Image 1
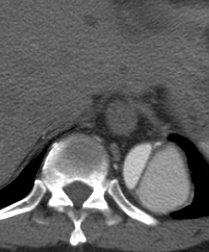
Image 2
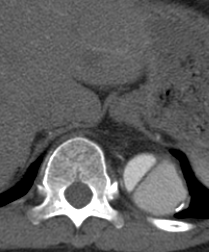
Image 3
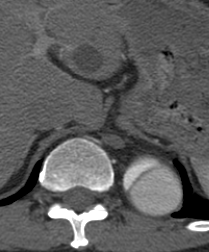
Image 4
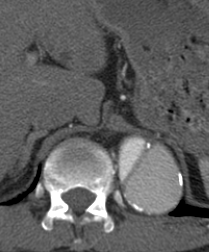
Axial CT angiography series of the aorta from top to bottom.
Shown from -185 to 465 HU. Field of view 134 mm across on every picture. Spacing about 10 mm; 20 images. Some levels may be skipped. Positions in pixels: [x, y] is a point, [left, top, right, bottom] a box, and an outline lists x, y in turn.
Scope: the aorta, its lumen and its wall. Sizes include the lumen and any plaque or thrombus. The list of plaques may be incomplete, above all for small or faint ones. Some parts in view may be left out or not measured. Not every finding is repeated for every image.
Image 2. Aorta [122, 151, 187, 217]: dissected and aneurysmal, measuring 46 by 38 mm. True lumen: [137, 168], on the right anterior side. False lumen: [162, 195], on the left posterior side, near 200 HU. Non-calcified wall material: [130, 195], on the right side; [160, 157], on the left anterior side. Calcified plaque: [178, 209], on the left posterior side.
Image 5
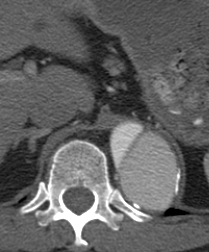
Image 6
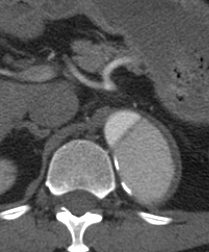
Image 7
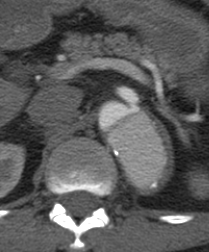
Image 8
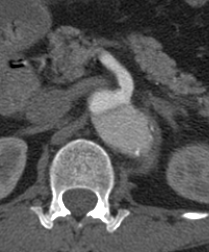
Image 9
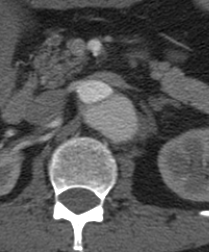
Image 5. Aorta [109, 120, 179, 211]: dissection, with two lumens, short axis about 43 mm (oblique cut). True lumen: [126, 129], on the right anterior side. False lumen: [140, 183], on the posterior side, near 190 HU. Non-calcified wall material: [116, 173], on the right side; [146, 128], on the anterior side. Calcified plaque: [130, 207], on the posterior side; [178, 177], along the left posterior wall.
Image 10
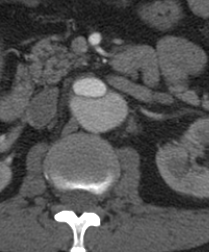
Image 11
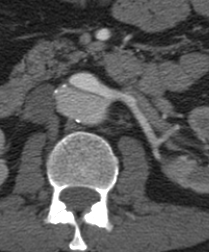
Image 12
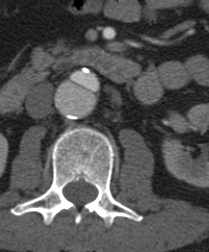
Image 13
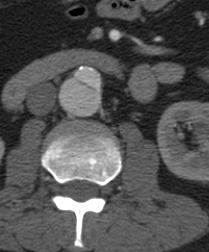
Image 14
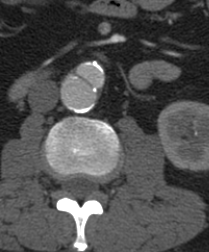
Image 11. Abdominal aorta [55, 71, 115, 126]: dissected, with a true and a false lumen, 38 x 34 mm. True lumen: [87, 82], on the left anterior side. False lumen: [89, 109], on the left posterior side, about 190 HU. Calcified plaque: [56, 91], along the right wall; [77, 120], along the posterior wall.
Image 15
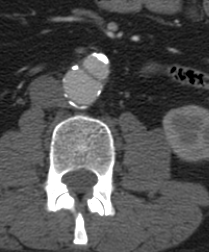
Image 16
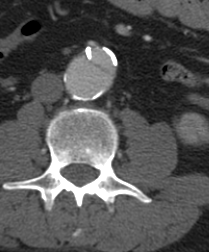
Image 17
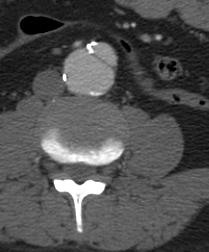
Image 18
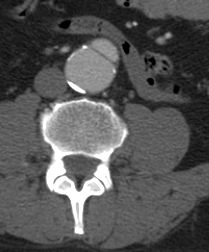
Image 17. Abdominal aorta [63, 41, 119, 97]: dissected, with a true and a false lumen, measuring 40 by 34 mm. True lumen: [104, 51], on the left anterior side. False lumen: [78, 69], near 190 HU. Non-calcified wall material: [116, 68], on the left side. Calcified plaque: [64, 77], along the right wall; [88, 46], on the anterior side.
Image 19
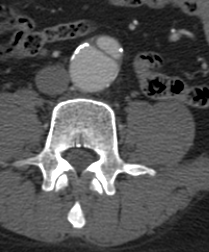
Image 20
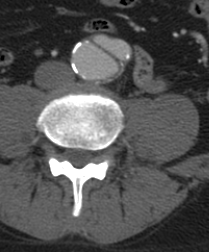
Image 20. Abdominal aorta [71, 33, 130, 82]: dissected, with a true and a false lumen, 40 x 31 mm. True lumen: [119, 48], on the left anterior side. False lumen: [92, 63], on the right posterior side, about 190 HU. Non-calcified wall material: [126, 63], on the left side. Calcified plaque: [73, 66], along the right posterior wall; [78, 45], along the right wall; [87, 42], on the right anterior side.
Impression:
Aneurysm of the aorta, seen from images 1 to 2, widest on image 1 (short axis about 43 mm). Dissection of the aorta, seen from images 1 to 20, widest on image 1 (short axis about 43 mm). Aortic wall calcification.